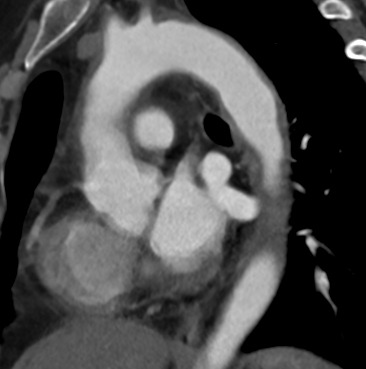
Oblique sagittal (candy-cane) CT angiography reformat of the thoracic aorta.
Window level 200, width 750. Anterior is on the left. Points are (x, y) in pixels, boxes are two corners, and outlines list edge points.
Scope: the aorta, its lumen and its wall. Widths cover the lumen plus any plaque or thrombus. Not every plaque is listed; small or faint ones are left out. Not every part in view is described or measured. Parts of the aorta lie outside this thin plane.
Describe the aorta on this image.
Aorta from the ascending part to the descending thoracic part: (77, 1)-(299, 259)
- finding: no aneurysm, dissection or stenosis
- lumen: (138, 53), near 360 HU
- non-calcified plaque or thrombus: outline (140, 1) (155, 1) (154, 6) (157, 11) (159, 9) (182, 9) (184, 11) (182, 15) (191, 23) (187, 24) (180, 20) (155, 22) (151, 15) (144, 11) (145, 7) (139, 4); outline (248, 145) (262, 159) (253, 164) (272, 195) (283, 193) (278, 163) (289, 163) (293, 173) (289, 209) (271, 210) (285, 219) (280, 224) (286, 258) (278, 258) (271, 244) (243, 257) (260, 231) (261, 208) (272, 205) (258, 200) (259, 191) (250, 185); outline (280, 107) (284, 108) (282, 111) (285, 115) (282, 117) (287, 123) (284, 135) (288, 139) (287, 144) (281, 143) (280, 133) (277, 131) (279, 123) (277, 111)
Aorta from the descending thoracic part to the diaphragm: outline (260, 261) (271, 263) (271, 273) (260, 281) (271, 287) (268, 297) (248, 326) (243, 328) (243, 333) (237, 339) (234, 337) (234, 345) (226, 359) (224, 356) (223, 362) (210, 364) (208, 353) (225, 322) (235, 292) (250, 267)
- finding: not aneurysmal, dissected or narrowed
- size: only partly in this plane